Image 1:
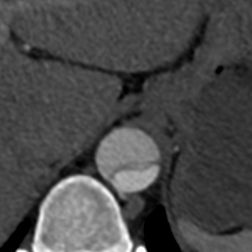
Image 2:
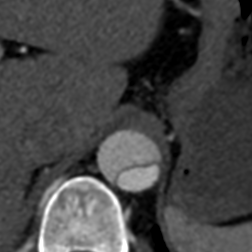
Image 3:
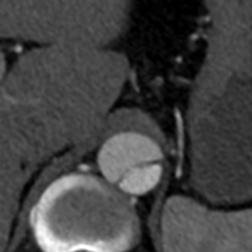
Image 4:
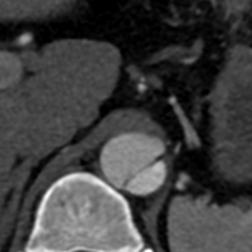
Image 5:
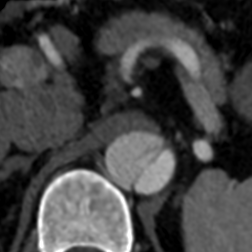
CT angiogram of the aorta, axial stack going downward.
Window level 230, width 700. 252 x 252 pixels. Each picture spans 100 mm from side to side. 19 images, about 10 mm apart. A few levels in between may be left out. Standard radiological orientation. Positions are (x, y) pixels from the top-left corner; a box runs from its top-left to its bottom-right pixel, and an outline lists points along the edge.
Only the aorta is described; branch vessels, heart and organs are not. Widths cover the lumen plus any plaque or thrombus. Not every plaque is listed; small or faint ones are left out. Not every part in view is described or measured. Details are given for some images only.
Image 3. Aorta outline (120, 134) (146, 137) (160, 151) (158, 181) (144, 192) (127, 192) (112, 182) (100, 166) (103, 146): dissection, diameter about 24 mm. True lumen: (139, 180), on the left posterior side. False lumen: (123, 152), on the right anterior side, about 250 HU.
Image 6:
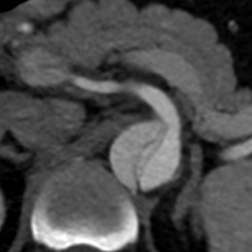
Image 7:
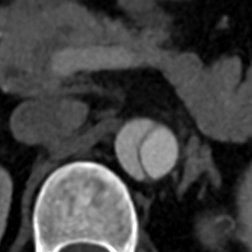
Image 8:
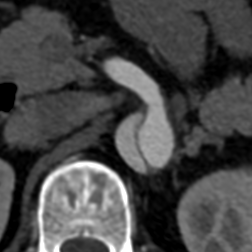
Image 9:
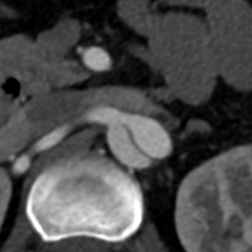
Image 6. Aorta outline (149, 122) (163, 122) (176, 130) (178, 165) (168, 180) (154, 187) (132, 188) (118, 178) (110, 152) (115, 141) (132, 125): dissection, about 28 mm across. True lumen: (157, 162), on the left side. False lumen: (127, 150), along the right wall, about 260 HU.
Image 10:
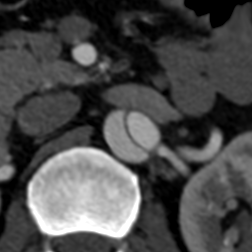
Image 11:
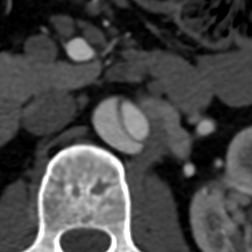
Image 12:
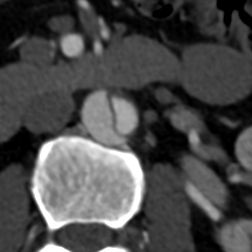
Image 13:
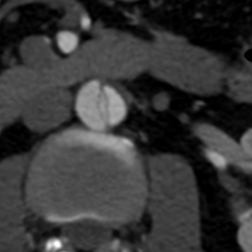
Image 13. Abdominal aorta outline (88, 83) (108, 86) (121, 97) (124, 116) (119, 121) (104, 129) (91, 129) (81, 119) (76, 102) (80, 91): dissected, with a true and a false lumen, 20 x 18 mm. True lumen: (111, 106), on the left side. False lumen: (88, 107), on the right side, near 280 HU.
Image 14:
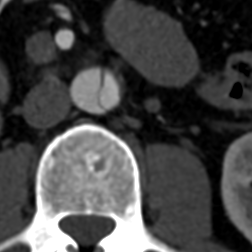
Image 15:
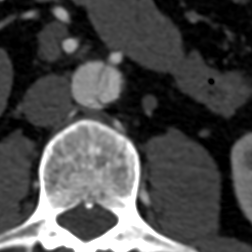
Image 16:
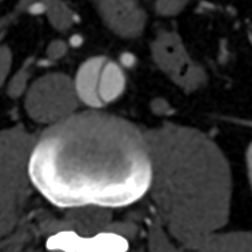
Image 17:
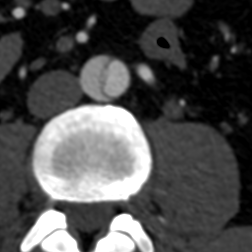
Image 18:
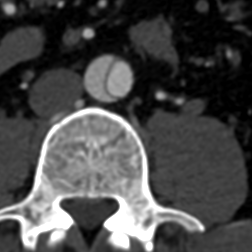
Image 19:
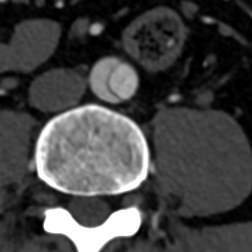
Image 17. Abdominal aorta outline (95, 58) (119, 61) (128, 72) (128, 85) (109, 99) (95, 99) (81, 85) (81, 73): dissected, with a true and a false lumen, 19 x 17 mm. True lumen: (116, 78), along the left wall. False lumen: (91, 77), along the right wall, near 270 HU.
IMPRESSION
Dissection of the aorta, seen from images 1 to 19, widest on image 6 (short axis about 26 mm).